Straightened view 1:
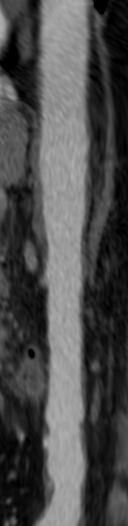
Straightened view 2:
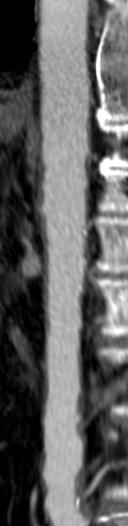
Straightened (curved planar) CT angiography reformats of the aorta in two planes at right angles.
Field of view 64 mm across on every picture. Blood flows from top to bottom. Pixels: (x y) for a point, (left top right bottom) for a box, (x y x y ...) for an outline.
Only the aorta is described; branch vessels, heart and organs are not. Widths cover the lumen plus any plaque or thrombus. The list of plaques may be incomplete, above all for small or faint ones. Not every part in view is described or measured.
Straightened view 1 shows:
Aorta from the descending thoracic part to the abdominal part outline (43 0 86 0 82 101 87 145 77 318 88 472 83 499 86 511 79 511 75 525 39 525 51 506 44 503 41 440 52 362 46 269 49 245 40 163 45 93): single lumen, without aneurysm or stenosis, up to about 22 mm wide on this picture. Non-calcified wall material: outline (44 467 47 467 54 484 50 504 46 504 44 498 46 487); outline (82 418 86 421 83 424 86 431 84 434 85 456 82 454 79 438 79 422); outline (83 478 86 479 84 511 79 509 80 486).
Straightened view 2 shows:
Aorta from the descending thoracic part to the abdominal part outline (42 0 87 0 83 45 88 94 85 234 76 346 76 402 84 405 82 435 86 437 80 494 87 507 77 511 85 525 55 525 42 504 40 473 45 447 41 416 47 411 50 392 51 326 49 238 43 211): not aneurysmal, dissected or narrowed, greatest width here about 22 mm. Non-calcified wall material: (80 410); (80 479).
Impression:
No aneurysm, dissection or stenosis here. Atherosclerosis, with non-calcified plaque or thrombus.